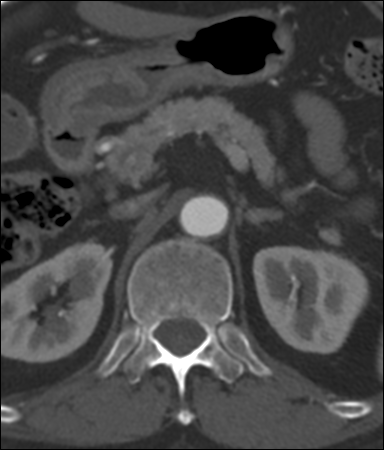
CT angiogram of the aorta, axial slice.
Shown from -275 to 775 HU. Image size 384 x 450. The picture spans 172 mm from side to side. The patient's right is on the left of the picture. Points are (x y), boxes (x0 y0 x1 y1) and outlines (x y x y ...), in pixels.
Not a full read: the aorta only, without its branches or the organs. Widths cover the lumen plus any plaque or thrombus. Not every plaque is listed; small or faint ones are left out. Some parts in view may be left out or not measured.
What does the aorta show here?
Aorta: (182 197 227 236)
- finding: single lumen, without aneurysm or stenosis
- size: 21 x 18 mm
- contrast-filled lumen: about 440 HU